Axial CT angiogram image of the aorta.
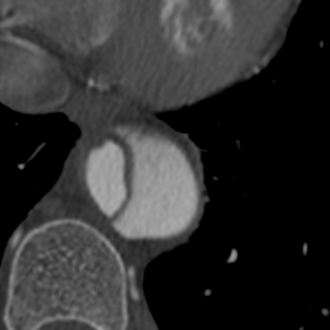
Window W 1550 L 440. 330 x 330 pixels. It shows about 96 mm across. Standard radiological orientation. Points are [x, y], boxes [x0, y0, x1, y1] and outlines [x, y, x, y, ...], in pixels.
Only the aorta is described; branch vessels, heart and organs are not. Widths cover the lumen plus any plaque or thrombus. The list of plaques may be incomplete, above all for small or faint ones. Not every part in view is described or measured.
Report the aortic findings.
[{"segment": "aorta", "location": "outline [119, 128, 156, 133, 184, 152, 200, 191, 198, 212, 186, 231, 169, 238, 126, 238, 89, 194, 84, 161, 93, 147]", "finding": "dissection, with two lumens", "size": "short axis about 30 mm (oblique cut)", "true lumen": "outline [105, 140, 119, 144, 124, 154, 124, 185, 117, 187, 122, 190, 120, 206, 109, 216, 93, 200, 84, 180, 84, 161, 89, 151], along the right wall, near 630 HU", "false lumen": "outline [123, 128, 142, 135, 161, 135, 174, 142, 189, 161, 200, 191, 198, 212, 191, 226, 179, 235, 126, 238, 112, 226, 112, 220, 121, 212, 121, 197, 130, 196, 132, 154], on the left side, near 600 HU"}]